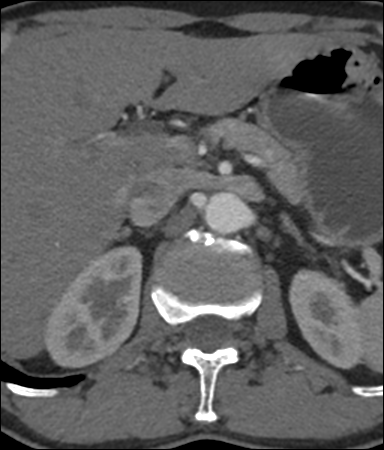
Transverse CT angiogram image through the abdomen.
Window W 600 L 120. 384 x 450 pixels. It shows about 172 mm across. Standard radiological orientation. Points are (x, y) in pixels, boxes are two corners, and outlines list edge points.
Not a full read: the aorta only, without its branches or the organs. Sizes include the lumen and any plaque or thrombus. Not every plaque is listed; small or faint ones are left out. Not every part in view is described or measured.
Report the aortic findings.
Abdominal aorta outline (220, 194) (233, 195) (243, 205) (243, 224) (234, 230) (219, 231) (207, 221) (207, 203): single lumen, without aneurysm or stenosis, 18 x 16 mm. Lumen: near 230 HU.